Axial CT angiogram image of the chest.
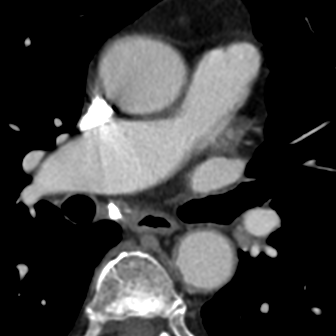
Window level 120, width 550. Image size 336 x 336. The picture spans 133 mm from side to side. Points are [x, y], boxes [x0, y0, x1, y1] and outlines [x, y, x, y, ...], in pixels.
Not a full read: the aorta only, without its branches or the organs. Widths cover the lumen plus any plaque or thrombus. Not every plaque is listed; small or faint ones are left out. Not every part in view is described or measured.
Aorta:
Ascending aorta [102, 40, 182, 112]: single lumen, without aneurysm or stenosis, 32 x 29 mm.
Descending aorta [170, 228, 238, 295]: no aneurysm, dissection or stenosis, diameter about 27 mm. Lumen: [205, 259], about 220 HU. Non-calcified plaque or thrombus: [201, 291], around most of the circumference, about 70 HU.
Summary:
No aneurysm, dissection or stenosis here. Atherosclerosis, with non-calcified plaque or thrombus.